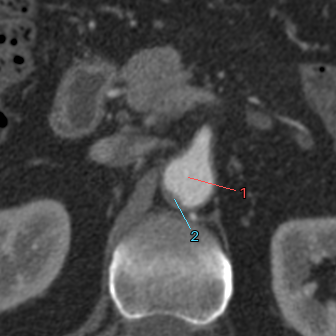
CT angiography of the abdomen, axial slice.
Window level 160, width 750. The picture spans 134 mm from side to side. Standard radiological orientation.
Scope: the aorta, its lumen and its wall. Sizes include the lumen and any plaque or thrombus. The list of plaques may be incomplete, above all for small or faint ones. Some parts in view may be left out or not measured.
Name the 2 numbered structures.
1. Lumen of the abdominal aorta.
2. Non-calcified plaque or thrombus in the abdominal aorta.
No aneurysm, dissection or stenosis here. Atherosclerosis, with non-calcified plaque or thrombus.